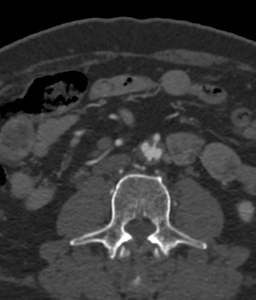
Transverse CT angiogram image through the abdomen.
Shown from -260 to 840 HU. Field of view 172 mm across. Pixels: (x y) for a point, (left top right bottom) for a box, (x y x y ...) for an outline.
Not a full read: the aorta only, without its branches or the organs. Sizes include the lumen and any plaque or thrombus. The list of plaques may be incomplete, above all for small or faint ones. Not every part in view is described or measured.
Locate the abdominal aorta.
Outline (147 140 155 140 163 148 163 156 155 164 147 164 139 156 139 148).
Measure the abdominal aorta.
About 17 mm across.
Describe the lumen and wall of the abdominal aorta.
Contrast-filled lumen: outline (145 142 150 147 154 144 156 148 161 150 161 154 158 158 152 157 148 160 141 149 142 144), 50% of the cross-section. Non-calcified plaque or thrombus: outline (140 149 148 161 152 158 156 160 159 159 161 155 162 158 155 164 147 164 139 156), on the posterior side; (151 143), along the anterior wall.
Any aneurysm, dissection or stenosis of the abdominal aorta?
Thickened wall, lumen only mildly narrowed.